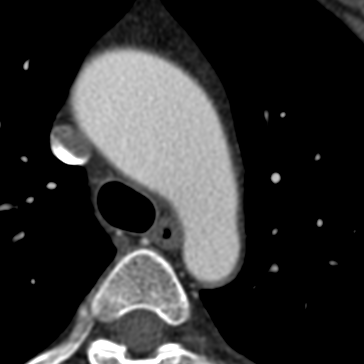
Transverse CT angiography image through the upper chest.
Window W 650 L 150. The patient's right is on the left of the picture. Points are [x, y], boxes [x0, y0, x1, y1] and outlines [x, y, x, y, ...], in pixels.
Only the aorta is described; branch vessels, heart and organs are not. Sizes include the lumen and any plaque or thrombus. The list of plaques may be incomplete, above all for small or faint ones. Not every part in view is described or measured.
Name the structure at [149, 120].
Patent lumen of the aortic arch.
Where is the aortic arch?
Outline [113, 50, 147, 52, 181, 69, 202, 90, 217, 116, 236, 186, 234, 218, 238, 236, 238, 256, 230, 273, 221, 279, 209, 282, 189, 271, 184, 260, 184, 228, 174, 205, 158, 191, 124, 174, 87, 137, 75, 117, 73, 93, 81, 72, 96, 57].
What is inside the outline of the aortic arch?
Patent lumen: about 300 HU.
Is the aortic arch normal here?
Aneurysm.